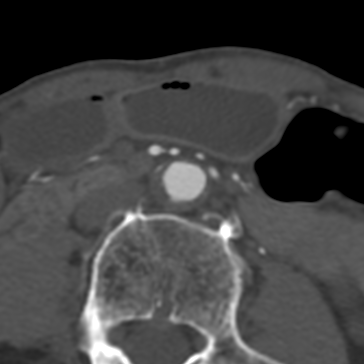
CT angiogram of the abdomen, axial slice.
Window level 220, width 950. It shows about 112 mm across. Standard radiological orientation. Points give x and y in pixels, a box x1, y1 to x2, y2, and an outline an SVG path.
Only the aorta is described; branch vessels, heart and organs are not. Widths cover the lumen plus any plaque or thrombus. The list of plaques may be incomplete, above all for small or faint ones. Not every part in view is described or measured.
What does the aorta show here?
Abdominal aorta x1=154 y1=163 x2=203 y2=208: single lumen, without aneurysm or stenosis, measuring 16 by 14 mm. Lumen: (x=184, y=180). Non-calcified plaque or thrombus: outline M159 172L163 173L164 186L174 198L197 201L186 208L166 206L154 190Z, along the right posterior wall, about 70 HU.